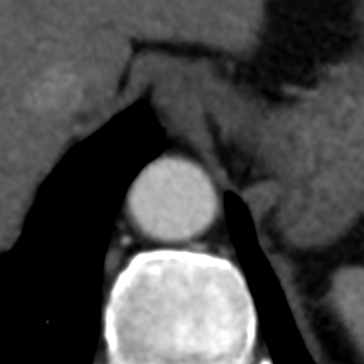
Axial CT angiogram image of the aorta.
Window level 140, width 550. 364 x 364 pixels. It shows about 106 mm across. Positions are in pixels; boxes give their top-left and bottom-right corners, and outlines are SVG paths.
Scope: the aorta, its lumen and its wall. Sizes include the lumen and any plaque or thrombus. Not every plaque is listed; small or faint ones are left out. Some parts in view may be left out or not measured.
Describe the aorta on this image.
Aorta outline M164 158L192 163L208 179L215 195L211 221L189 238H157L136 221L129 205L138 178Z: no aneurysm, dissection or stenosis, about 24 mm across.